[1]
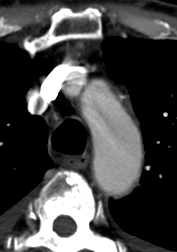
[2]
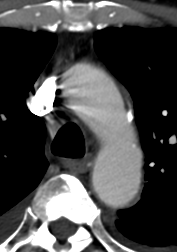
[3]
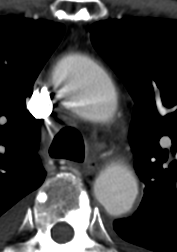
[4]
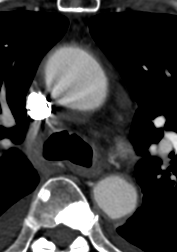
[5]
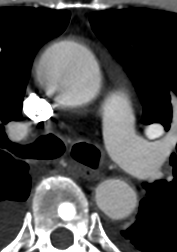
Consecutive axial CT angiography images running from head to feet.
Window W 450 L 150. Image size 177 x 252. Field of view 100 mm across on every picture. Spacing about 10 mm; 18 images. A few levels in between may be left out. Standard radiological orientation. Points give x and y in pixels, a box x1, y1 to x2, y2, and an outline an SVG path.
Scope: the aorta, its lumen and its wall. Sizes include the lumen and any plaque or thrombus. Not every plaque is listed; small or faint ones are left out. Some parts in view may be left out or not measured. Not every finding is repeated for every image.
Image 2. Aortic arch outline M77 64H89L102 70L114 83L121 96L123 109L132 113L131 127L135 145L141 153L140 182L135 194L121 206L105 203L94 189L92 173L103 144L90 126L69 106V98L62 93L64 73Z: no aneurysm, dissection or stenosis, cut lengthwise, about 27 mm wide. Wall calcification: (x=130, y=117).
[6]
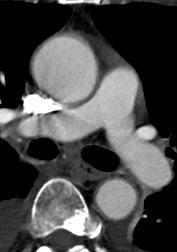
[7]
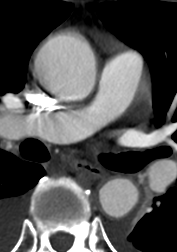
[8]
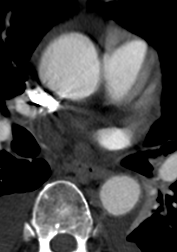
Image 6. Ascending aorta outline M64 35L79 38L90 49L96 63L95 84L82 100L74 103L61 101L54 97L37 82L33 71L34 58L42 46L48 40Z: borderline in width, below aneurysm size; no dissection or stenosis, 39 x 35 mm. Descending thoracic aorta outline M106 179L122 180L135 192V204L123 217H106L93 204L94 190Z: no aneurysm, dissection or stenosis, 25 x 23 mm.
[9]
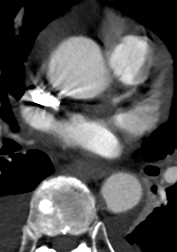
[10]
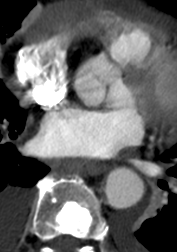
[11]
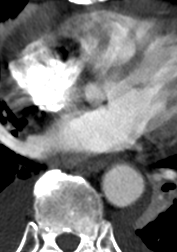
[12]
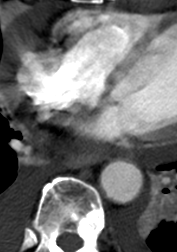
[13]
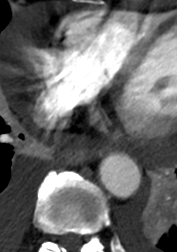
Image 13. Descending thoracic aorta outline M114 154L125 155L140 172V181L127 196H117L101 180L100 166L107 157Z: single lumen, without aneurysm or stenosis, 25 x 21 mm.
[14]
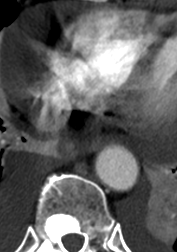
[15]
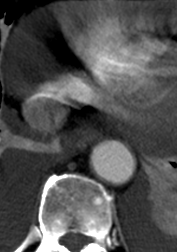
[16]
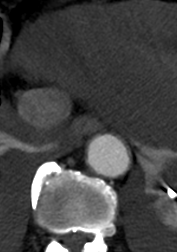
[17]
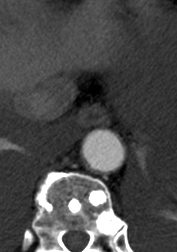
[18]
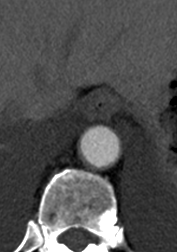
Image 15. Aorta outline M106 141L119 142L132 158L131 173L123 181L107 180L94 169L93 150L100 143Z: no aneurysm, dissection or stenosis, measuring 25 by 21 mm.
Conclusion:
Borderline calibre of the ascending aorta, seen from images 4 to 8. No dissection or stenosis on these images. Atherosclerosis, with calcified plaque and non-calcified plaque or thrombus.